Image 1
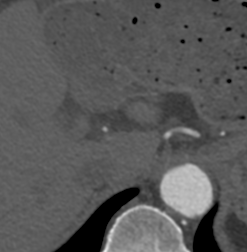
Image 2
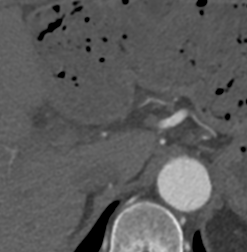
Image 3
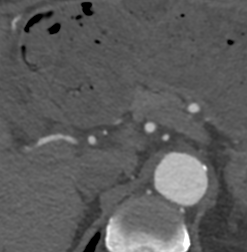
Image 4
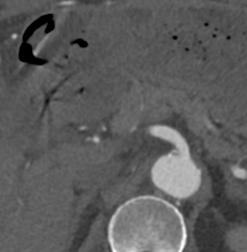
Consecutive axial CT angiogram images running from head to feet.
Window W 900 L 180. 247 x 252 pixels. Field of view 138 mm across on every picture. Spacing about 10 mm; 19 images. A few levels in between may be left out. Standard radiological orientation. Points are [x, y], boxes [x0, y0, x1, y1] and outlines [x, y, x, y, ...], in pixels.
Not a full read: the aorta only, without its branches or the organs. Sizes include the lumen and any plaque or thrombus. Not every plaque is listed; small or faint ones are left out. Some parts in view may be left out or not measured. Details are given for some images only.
Image 1. Aorta [160, 164, 211, 215]: no aneurysm, dissection or stenosis, about 29 mm across.
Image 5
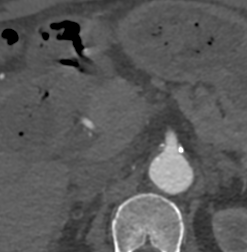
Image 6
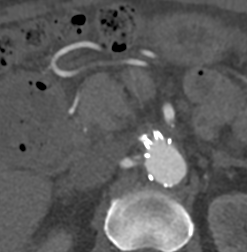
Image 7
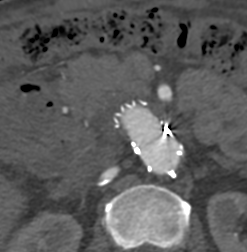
Image 6. Aorta [146, 137, 186, 187]: no aneurysm, dissection or stenosis, short axis about 20 mm (oblique cut). A stent is in place; its struts show as bright spots around the lumen.
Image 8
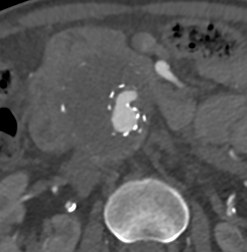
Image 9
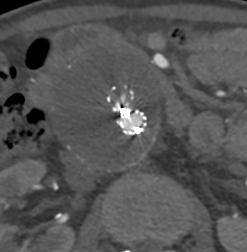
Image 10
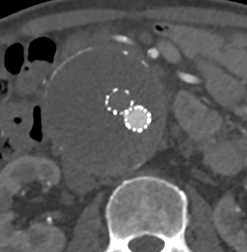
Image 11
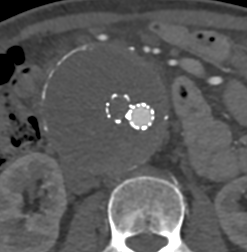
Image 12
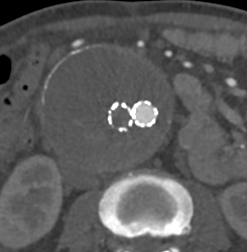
Image 10. Abdominal aorta [44, 39, 168, 174]: aneurysmal dilatation, about 72 mm across. Contrast-filled lumen: [134, 118], on the left side. Non-calcified plaque or thrombus: [84, 130]. Bright stent struts ring the lumen.
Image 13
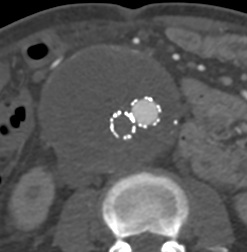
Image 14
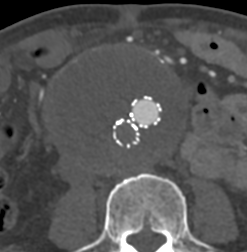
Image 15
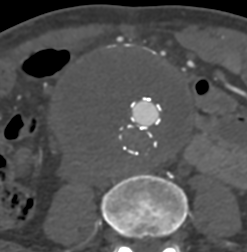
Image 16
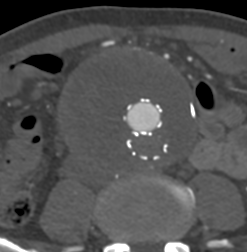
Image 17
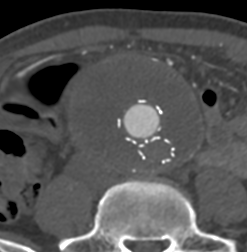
Image 13. Abdominal aorta [40, 44, 181, 172]: aneurysm, diameter about 76 mm. Contrast-filled lumen: [143, 111], on the left side. Non-calcified plaque or thrombus: [85, 92], around most of the circumference. A stent is in place; its struts show as bright spots around the lumen.
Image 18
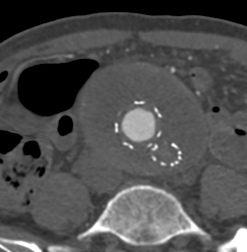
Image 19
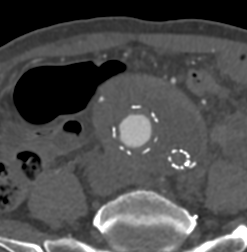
Image 18. Abdominal aorta [79, 62, 207, 175]: aneurysmal dilatation, short axis about 60 mm (oblique cut). Contrast-filled lumen: [138, 125]. Non-calcified plaque or thrombus: [109, 101], around most of the circumference.
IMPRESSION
Aneurysm of the abdominal aorta, seen from images 8 to 19, widest on image 11 (short axis about 75 mm). Mild dilatation of the aorta, seen from images 2 to 3. Calcified plaque and non-calcified plaque or thrombus.